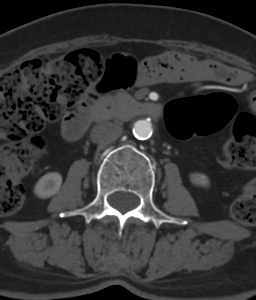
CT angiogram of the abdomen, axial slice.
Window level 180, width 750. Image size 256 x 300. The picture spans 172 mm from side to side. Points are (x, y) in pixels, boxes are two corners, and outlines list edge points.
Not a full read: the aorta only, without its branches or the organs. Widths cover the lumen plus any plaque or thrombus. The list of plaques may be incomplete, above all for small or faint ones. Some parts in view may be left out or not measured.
Aorta:
Abdominal aorta (133, 120)-(152, 139): no aneurysm, dissection or stenosis, diameter about 14 mm. Lumen: outline (138, 120) (147, 120) (151, 124) (152, 131) (145, 137) (139, 136) (133, 128). Calcified plaque: (138, 137), along the posterior wall.
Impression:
No aneurysm, dissection or stenosis here. Atherosclerosis, with aortic wall calcification.